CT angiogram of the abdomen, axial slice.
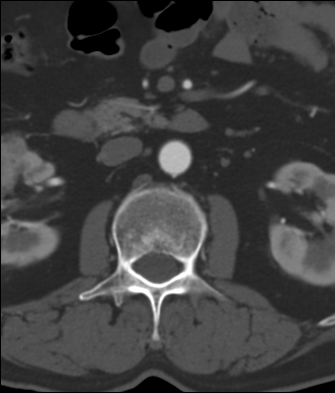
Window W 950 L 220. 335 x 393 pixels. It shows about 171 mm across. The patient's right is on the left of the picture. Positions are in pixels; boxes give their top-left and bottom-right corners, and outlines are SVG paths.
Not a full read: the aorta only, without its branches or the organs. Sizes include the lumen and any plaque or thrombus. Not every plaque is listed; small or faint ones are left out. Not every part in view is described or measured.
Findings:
Abdominal aorta x1=160 y1=141 x2=190 y2=175: single lumen, without aneurysm or stenosis, diameter about 17 mm.
Impression:
No aneurysm, dissection or stenosis here.